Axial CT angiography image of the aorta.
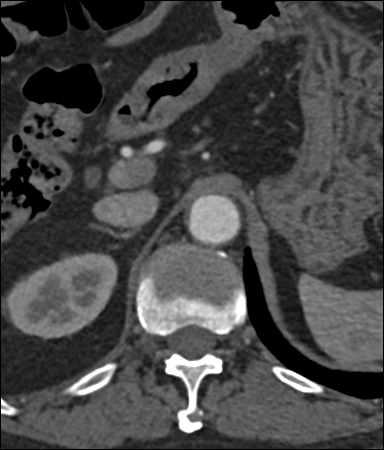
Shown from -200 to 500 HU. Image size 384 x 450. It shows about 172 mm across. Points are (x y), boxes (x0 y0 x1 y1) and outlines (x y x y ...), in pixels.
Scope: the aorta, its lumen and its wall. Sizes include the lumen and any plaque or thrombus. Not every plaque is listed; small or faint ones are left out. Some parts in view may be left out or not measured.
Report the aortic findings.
Aorta (186 197 237 242): single lumen, without aneurysm or stenosis, measuring 24 by 20 mm.